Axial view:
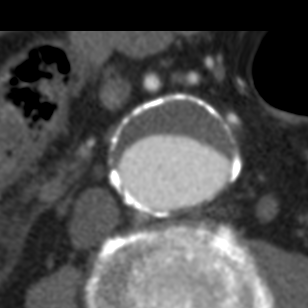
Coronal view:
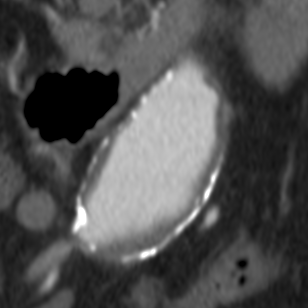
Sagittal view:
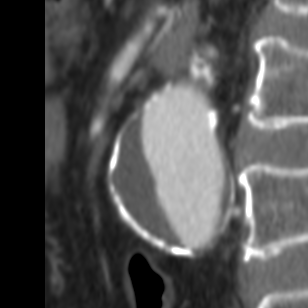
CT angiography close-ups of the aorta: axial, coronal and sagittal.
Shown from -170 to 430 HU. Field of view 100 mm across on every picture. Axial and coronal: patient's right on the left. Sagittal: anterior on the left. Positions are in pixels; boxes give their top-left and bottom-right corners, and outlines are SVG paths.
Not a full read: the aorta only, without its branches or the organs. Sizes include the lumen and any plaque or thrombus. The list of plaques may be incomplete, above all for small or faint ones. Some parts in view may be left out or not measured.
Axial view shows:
Abdominal aorta x1=112 y1=97 x2=241 y2=220: aneurysm, 43 x 40 mm. Contrast-filled lumen: outline M149 137L196 141L224 157L231 172L218 189L196 203L156 209L127 193L119 172L125 152Z, on the posterior side. Non-calcified plaque or thrombus: (x=181, y=210), on the posterior side; (x=183, y=120), on the anterior side. Calcified plaque: (x=115, y=176), along the right posterior wall; (x=129, y=200), on the right posterior side; (x=154, y=103), on the right anterior side; (x=236, y=169), on the left side.
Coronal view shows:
Abdominal aorta x1=77 y1=63 x2=230 y2=242: aneurysmal, up to about 38 mm wide on this picture. Contrast-filled lumen: (x=157, y=159). Non-calcified plaque or thrombus: (x=157, y=231); (x=221, y=114). Calcified plaque: (x=82, y=213).
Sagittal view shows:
Abdominal aorta x1=108 y1=61 x2=234 y2=241: aneurysmal dilatation, greatest width here about 37 mm. Contrast-filled lumen: (x=182, y=155). Non-calcified plaque or thrombus: (x=137, y=181); (x=224, y=201). Calcified plaque: (x=113, y=162); (x=212, y=121).
Impression:
Aneurysm of the abdominal aorta. Calcified plaque and non-calcified plaque or thrombus.